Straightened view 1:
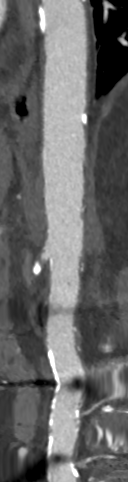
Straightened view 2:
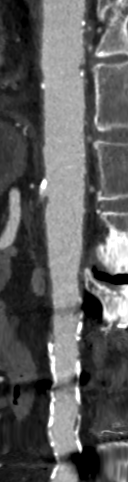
CT angiography: the aorta straightened along its center line, two perpendicular views.
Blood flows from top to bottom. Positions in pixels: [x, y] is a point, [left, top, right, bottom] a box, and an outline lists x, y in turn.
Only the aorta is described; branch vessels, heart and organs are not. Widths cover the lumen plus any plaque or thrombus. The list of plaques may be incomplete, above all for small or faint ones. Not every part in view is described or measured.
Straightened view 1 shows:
Aorta from the descending thoracic part to the abdominal part [38, 0, 89, 481]: single lumen, without aneurysm or stenosis. Non-calcified plaque or thrombus: [77, 339], about 90 HU. Wall calcification: [42, 24]; [50, 354]; [51, 422]; [51, 440]; [77, 412]; [84, 118].
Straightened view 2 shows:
Aorta from the descending thoracic part to the abdominal part [38, 0, 89, 481]: not aneurysmal, dissected or narrowed. Non-calcified plaque or thrombus: [80, 344]. Wall calcification: [50, 347]; [51, 421]; [78, 443].
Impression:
No aneurysm, dissection or stenosis here. Atherosclerosis, with calcified plaque and non-calcified plaque or thrombus.